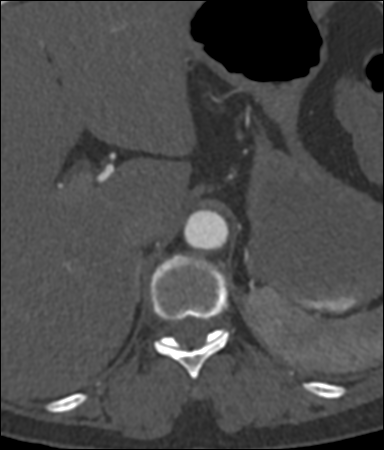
CT angiography of the aorta, axial slice.
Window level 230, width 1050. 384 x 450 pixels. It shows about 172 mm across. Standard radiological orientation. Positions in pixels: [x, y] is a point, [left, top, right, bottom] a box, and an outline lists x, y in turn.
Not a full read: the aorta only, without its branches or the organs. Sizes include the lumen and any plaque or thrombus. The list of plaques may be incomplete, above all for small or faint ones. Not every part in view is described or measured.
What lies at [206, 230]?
Patent lumen of the aorta.
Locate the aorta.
Outline [196, 212, 214, 212, 224, 221, 227, 234, 220, 246, 201, 248, 188, 242, 185, 235, 186, 224].
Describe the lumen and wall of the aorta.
Patent lumen: near 440 HU.
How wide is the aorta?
Measuring 19 by 16 mm.
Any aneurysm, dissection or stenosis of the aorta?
Unremarkable.